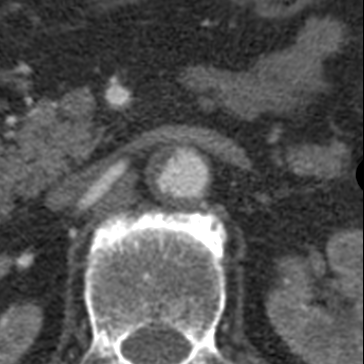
Transverse CT angiogram image through the abdomen.
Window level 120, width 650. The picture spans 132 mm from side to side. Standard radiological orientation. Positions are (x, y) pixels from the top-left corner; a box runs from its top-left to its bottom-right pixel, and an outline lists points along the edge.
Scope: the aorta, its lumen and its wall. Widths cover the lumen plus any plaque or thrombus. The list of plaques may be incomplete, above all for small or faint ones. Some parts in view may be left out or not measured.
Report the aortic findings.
Abdominal aorta (148, 146)-(208, 205): not aneurysmal, dissected or narrowed, about 22 mm across. Lumen: outline (180, 149) (185, 153) (191, 151) (206, 168) (206, 181) (196, 196) (175, 196) (168, 188) (163, 191) (159, 185) (158, 180) (168, 161) (173, 159) (176, 162). Non-calcified wall material: outline (166, 146) (176, 146) (178, 154) (167, 161) (156, 181) (160, 191) (169, 190) (174, 197) (193, 196) (196, 200) (192, 204) (166, 205) (148, 187) (148, 164) (155, 153), on the right side, near 40 HU.